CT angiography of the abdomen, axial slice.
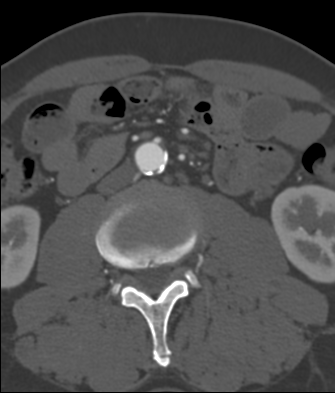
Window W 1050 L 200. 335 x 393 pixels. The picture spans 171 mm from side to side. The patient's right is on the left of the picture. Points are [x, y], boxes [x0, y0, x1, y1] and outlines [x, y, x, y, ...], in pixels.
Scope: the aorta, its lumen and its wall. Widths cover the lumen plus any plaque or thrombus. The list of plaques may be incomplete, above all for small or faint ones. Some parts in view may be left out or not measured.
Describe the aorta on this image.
Abdominal aorta: [135, 141, 167, 175]
- finding: no aneurysm, dissection or stenosis
- size: about 17 mm across
- lumen: outline [149, 141, 154, 141, 160, 147, 161, 152, 161, 159, 154, 169, 144, 168, 135, 160, 136, 150]
- wall calcification: [149, 173], on the posterior side